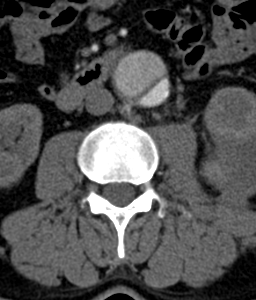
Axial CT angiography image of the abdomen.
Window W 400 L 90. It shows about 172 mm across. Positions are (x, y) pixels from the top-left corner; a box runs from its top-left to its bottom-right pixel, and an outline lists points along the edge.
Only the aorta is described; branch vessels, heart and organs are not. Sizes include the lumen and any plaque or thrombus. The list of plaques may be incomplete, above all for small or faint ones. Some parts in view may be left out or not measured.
FINDINGS
Abdominal aorta outline (137, 52) (152, 53) (164, 66) (163, 74) (168, 81) (168, 95) (158, 104) (143, 105) (131, 102) (116, 85) (115, 71) (119, 62) (129, 54): dissection, measuring 39 by 33 mm. True lumen: outline (163, 78) (166, 78) (168, 81) (168, 90) (164, 92) (168, 95) (158, 104) (141, 104) (139, 102) (140, 99), along the left posterior wall. False lumen: outline (137, 52) (144, 52) (146, 54) (152, 53) (162, 63) (164, 70) (160, 77) (156, 76) (141, 92) (129, 96) (127, 94) (125, 95) (116, 85) (115, 71) (123, 58), on the right anterior side, about 110 HU.
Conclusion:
Dissection of the abdominal aorta.